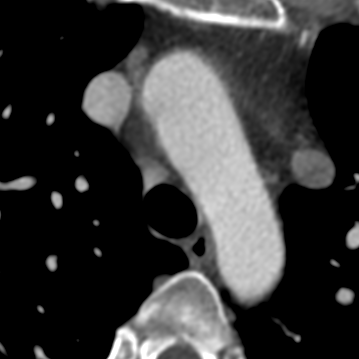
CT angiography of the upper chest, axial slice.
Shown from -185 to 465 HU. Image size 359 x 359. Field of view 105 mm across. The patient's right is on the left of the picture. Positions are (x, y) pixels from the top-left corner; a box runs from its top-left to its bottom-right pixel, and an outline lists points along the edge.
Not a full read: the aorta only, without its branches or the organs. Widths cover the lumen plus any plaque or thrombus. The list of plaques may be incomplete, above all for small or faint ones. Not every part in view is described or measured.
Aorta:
Aortic arch outline (173, 55) (194, 57) (220, 83) (273, 212) (280, 238) (280, 267) (259, 293) (240, 293) (221, 272) (212, 226) (186, 175) (163, 145) (157, 116) (145, 106) (145, 81) (161, 60): unremarkable, cut lengthwise, about 22 mm wide.
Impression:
Normal aorta here.